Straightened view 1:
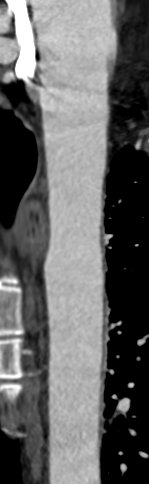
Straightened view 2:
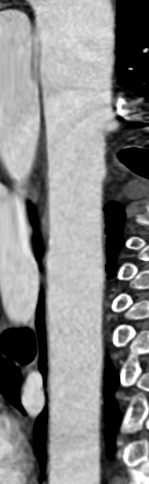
CT angiography: the aorta straightened along its center line, two perpendicular views.
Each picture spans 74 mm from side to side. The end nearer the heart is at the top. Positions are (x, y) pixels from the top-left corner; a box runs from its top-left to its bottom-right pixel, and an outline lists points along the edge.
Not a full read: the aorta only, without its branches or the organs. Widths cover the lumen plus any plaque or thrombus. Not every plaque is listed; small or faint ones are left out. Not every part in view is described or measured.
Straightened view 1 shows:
Aorta from the ascending part to the descending thoracic part (30, 0)-(116, 483): borderline in width in the ascending part, below aneurysm size; no dissection or stenosis, up to about 38 mm wide on this picture.
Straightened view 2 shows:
Aorta from the ascending part to the descending thoracic part (28, 0)-(113, 483): borderline in width in the ascending part, below aneurysm size; no dissection or stenosis, up to about 38 mm wide on this picture.
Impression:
Borderline calibre of the ascending aorta.